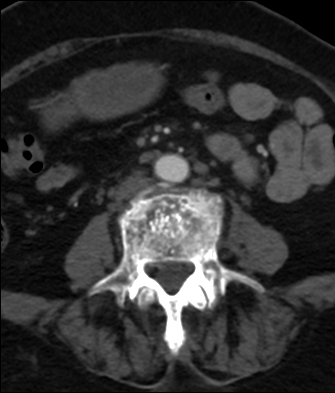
Axial CT angiography image of the abdomen.
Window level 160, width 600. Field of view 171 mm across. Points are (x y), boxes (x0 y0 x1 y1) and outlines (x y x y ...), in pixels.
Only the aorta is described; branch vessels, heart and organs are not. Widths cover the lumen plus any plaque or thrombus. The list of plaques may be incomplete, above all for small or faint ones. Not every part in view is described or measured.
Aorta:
Abdominal aorta (156 156 186 178): no aneurysm, dissection or stenosis, at or near the bifurcation, short axis about 12 mm.
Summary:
No aneurysm, dissection or stenosis here.